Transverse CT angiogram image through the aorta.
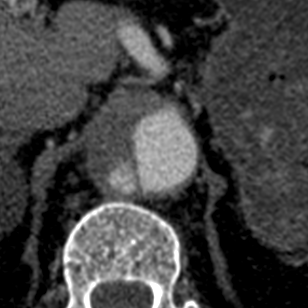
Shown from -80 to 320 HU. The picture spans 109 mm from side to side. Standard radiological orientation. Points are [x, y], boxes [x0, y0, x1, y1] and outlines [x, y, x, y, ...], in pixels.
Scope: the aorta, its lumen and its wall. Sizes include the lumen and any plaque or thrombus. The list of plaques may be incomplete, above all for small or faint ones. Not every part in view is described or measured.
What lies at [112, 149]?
Non-calcified wall material in the aorta.
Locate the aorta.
Outline [160, 109, 172, 109, 191, 134, 195, 144, 193, 170, 166, 190, 148, 190, 134, 197, 114, 197, 105, 193, 89, 172, 89, 153, 93, 144, 105, 132, 114, 128, 132, 128, 145, 116].
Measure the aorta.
Measuring 39 by 28 mm.
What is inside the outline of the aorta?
True lumen: outline [160, 109, 172, 109, 191, 134, 195, 144, 195, 164, 193, 170, 171, 188, 144, 190, 137, 172, 133, 134, 145, 116], on the left side, near 180 HU. False lumen: outline [123, 164, 128, 166, 134, 179, 134, 189, 128, 193, 115, 188, 109, 180, 110, 172, 116, 168, 121, 170], on the right posterior side, near 160 HU. Non-calcified wall material: [112, 149], on the right side; [138, 190], on the posterior side.
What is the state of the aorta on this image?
Dissection.